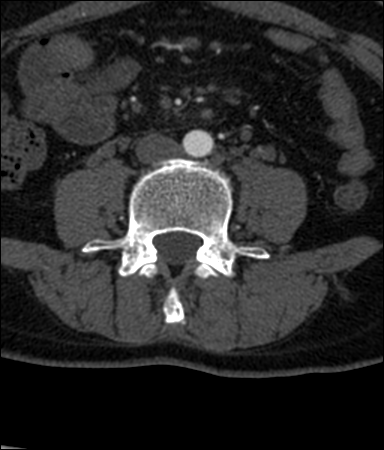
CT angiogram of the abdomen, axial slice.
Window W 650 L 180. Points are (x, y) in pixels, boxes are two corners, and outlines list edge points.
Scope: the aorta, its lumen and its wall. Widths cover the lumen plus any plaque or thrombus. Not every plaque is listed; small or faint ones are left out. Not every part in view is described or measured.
Findings:
Abdominal aorta (183, 131)-(212, 156): not aneurysmal, dissected or narrowed.
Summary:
No aneurysm, dissection or stenosis here.